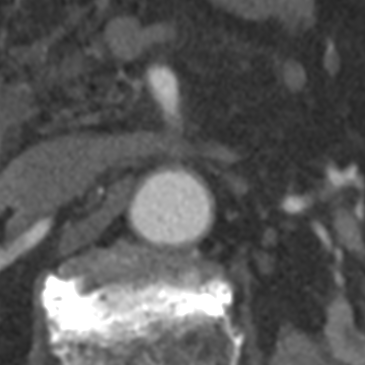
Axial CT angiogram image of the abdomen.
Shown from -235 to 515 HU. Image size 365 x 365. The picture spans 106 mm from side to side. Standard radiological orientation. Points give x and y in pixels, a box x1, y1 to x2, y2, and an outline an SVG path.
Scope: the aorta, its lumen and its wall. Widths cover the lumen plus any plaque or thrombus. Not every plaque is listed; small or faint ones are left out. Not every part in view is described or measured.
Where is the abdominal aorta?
Outline M165 172H182L196 181L207 202L205 225L193 237L179 242L152 240L132 218V207L142 188Z.
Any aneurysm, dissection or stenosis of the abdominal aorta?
No aneurysm, dissection or stenosis.
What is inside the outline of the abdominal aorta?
Contrast-filled lumen: near 290 HU.
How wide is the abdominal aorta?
Diameter about 21 mm.